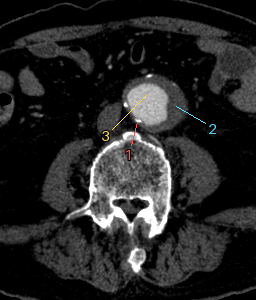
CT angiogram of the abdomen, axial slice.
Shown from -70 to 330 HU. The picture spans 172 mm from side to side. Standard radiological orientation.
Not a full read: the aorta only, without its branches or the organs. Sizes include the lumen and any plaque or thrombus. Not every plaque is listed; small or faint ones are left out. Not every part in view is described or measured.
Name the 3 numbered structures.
1. Calcified plaque in the abdominal aorta.
2. Non-calcified wall material in the abdominal aorta.
3. Lumen of the abdominal aorta.
Aneurysm of the abdominal aorta. Calcified and non-calcified wall material.